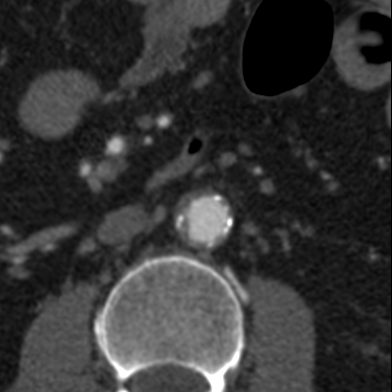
CT angiogram of the abdomen, axial slice.
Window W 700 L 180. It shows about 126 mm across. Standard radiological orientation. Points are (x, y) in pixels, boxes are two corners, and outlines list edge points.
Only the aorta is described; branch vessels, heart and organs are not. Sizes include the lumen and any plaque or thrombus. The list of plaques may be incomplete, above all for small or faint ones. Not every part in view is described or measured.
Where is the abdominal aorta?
(174, 188)-(233, 247).
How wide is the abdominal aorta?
Measuring 20 by 19 mm.
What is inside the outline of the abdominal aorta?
Contrast-filled lumen: (206, 219), taking 50% of the vessel's area, about 310 HU. Non-calcified wall material: (186, 201), on the right anterior side, about 50 HU. Calcified plaque: (229, 222), on the left side.
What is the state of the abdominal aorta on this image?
Wall thickening from plaque or thrombus, without a tight stenosis.